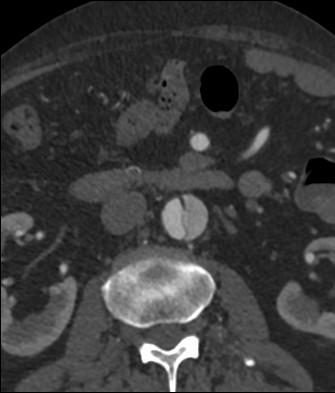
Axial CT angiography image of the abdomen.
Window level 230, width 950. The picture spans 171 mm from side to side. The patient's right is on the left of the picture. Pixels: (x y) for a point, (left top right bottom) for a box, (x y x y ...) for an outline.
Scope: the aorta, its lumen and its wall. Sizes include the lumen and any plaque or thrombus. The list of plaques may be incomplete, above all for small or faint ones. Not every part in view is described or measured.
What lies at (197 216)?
False lumen of the abdominal aorta.
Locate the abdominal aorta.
(162 195 206 237).
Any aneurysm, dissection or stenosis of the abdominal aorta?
Dissection, with two lumens.
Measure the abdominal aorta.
Diameter about 23 mm.
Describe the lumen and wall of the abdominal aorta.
True lumen: outline (176 198 184 211 181 220 181 224 185 226 184 237 172 236 162 220 162 211 165 206), on the right side, near 360 HU. False lumen: outline (187 195 197 199 206 210 205 225 202 231 194 237 186 236 186 225 182 223 183 214 185 211 190 211 185 201), on the left side, near 240 HU.